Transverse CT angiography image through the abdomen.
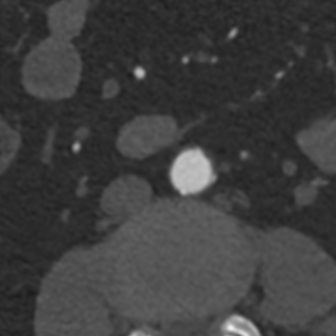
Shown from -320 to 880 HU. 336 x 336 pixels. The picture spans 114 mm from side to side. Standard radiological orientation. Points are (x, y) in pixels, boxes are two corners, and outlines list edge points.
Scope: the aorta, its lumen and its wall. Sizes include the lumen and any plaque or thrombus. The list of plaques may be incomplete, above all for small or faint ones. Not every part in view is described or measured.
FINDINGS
Abdominal aorta (172, 149)-(214, 196): no aneurysm, dissection or stenosis, about 15 mm across. Patent lumen: outline (182, 151) (202, 155) (202, 162) (208, 167) (208, 180) (198, 192) (191, 192) (186, 184) (177, 186) (172, 182) (172, 165), near 550 HU.
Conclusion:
No aneurysm, dissection or stenosis here.